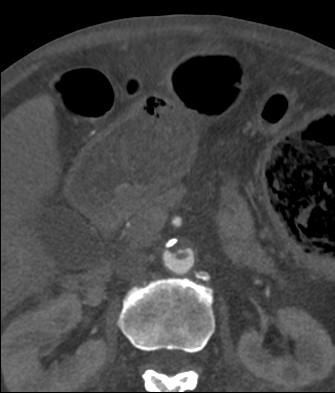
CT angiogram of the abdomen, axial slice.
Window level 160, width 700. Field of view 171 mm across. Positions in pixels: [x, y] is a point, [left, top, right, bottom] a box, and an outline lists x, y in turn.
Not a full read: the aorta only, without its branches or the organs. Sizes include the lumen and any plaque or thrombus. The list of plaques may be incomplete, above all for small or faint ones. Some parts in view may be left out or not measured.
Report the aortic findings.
Abdominal aorta outline [173, 238, 186, 238, 195, 247, 195, 261, 182, 274, 174, 273, 164, 264, 165, 244]: single lumen, without aneurysm or stenosis, measuring 19 by 16 mm. Contrast-filled lumen: [179, 265], on the posterior side, about 280 HU. Non-calcified wall material: [185, 244], on the left anterior side, near 40 HU. Calcified plaque: [172, 242], along the right anterior wall.